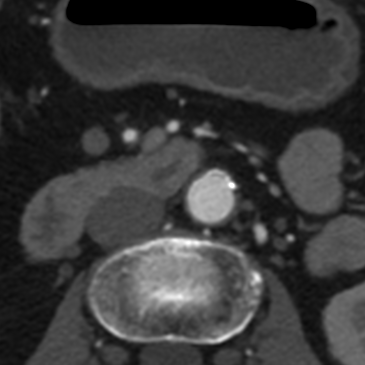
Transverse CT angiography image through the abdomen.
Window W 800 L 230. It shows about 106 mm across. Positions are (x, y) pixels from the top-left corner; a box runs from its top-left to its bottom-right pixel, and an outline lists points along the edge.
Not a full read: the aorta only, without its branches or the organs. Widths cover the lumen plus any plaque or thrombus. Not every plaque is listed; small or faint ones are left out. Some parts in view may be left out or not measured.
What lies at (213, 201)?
Contrast-filled lumen of the abdominal aorta.
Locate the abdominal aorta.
(188, 170)-(240, 221).
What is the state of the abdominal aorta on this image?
No aneurysm, dissection or stenosis.
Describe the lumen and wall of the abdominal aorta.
Contrast-filled lumen: outline (203, 177) (226, 183) (231, 190) (231, 207) (224, 217) (205, 221) (191, 210) (188, 194), about 370 HU. Non-calcified plaque or thrombus: (236, 200), on the left side, near 70 HU. Calcified plaque: (231, 185), along the left anterior wall.
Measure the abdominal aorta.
Measuring 15 by 15 mm.